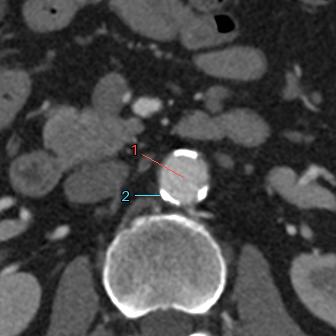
Axial CT angiography image of the abdomen.
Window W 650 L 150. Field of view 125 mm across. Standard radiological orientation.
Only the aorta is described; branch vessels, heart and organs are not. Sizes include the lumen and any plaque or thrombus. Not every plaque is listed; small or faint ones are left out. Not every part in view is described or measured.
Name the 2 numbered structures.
1. Patent lumen of the abdominal aorta.
2. Wall calcification in the abdominal aorta.
No aneurysm, dissection or stenosis here. Atherosclerosis, with calcified plaque.